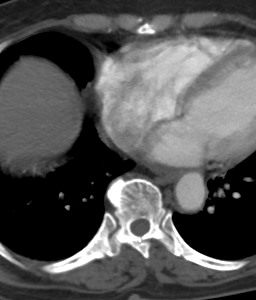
Transverse CT angiography image through the chest.
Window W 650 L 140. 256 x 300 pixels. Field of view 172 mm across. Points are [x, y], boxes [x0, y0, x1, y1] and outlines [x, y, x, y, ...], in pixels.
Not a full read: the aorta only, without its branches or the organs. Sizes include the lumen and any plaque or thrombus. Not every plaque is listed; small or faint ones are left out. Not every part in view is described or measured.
Aorta:
Descending aorta outline [188, 174, 197, 174, 201, 178, 206, 190, 206, 196, 201, 206, 192, 213, 183, 212, 177, 206, 174, 198, 175, 189, 181, 179]: no aneurysm, dissection or stenosis, short axis about 21 mm (oblique cut). Patent lumen: outline [188, 174, 197, 174, 201, 178, 203, 187, 202, 201, 198, 206, 192, 208, 184, 207, 180, 203, 177, 195, 178, 184, 181, 179], about 230 HU. Non-calcified wall material: [188, 211], on the right posterior side.
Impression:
No aneurysm, dissection or stenosis here. Atherosclerosis, with non-calcified plaque or thrombus.